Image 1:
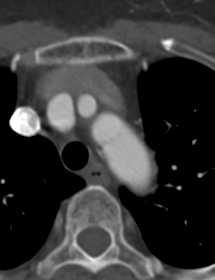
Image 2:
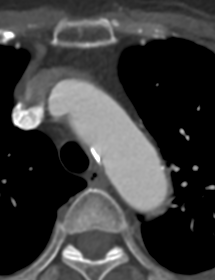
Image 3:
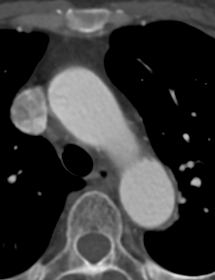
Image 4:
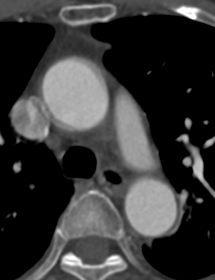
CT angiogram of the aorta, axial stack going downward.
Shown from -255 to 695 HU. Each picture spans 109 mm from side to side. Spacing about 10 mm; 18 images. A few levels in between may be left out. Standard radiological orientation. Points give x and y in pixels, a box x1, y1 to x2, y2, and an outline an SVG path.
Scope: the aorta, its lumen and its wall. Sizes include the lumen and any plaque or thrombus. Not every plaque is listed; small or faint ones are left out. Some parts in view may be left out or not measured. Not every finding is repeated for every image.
Image 4. Ascending aorta x1=42 y1=58 x2=107 y2=128: borderline calibre; not dissected or narrowed, 37 x 32 mm. Descending aorta x1=125 y1=180 x2=176 y2=235: no aneurysm, dissection or stenosis, measuring 29 by 26 mm.
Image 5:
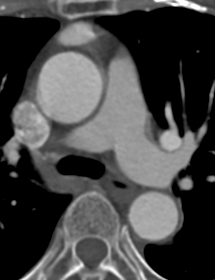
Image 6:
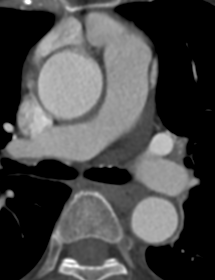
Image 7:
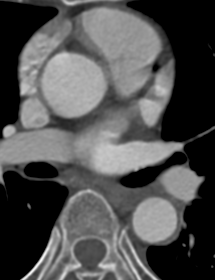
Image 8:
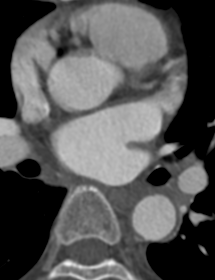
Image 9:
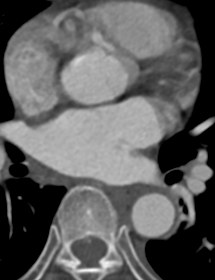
Image 8. Ascending aorta x1=48 y1=56 x2=121 y2=109: not aneurysmal, dissected or narrowed, about 27 mm wide, cut at a slant. Descending aorta x1=132 y1=195 x2=175 y2=239: not aneurysmal, dissected or narrowed, about 23 mm across.
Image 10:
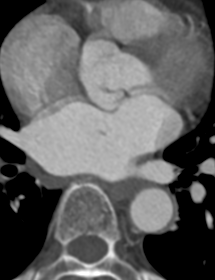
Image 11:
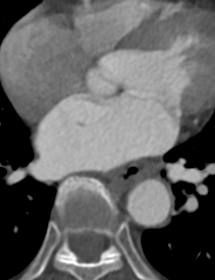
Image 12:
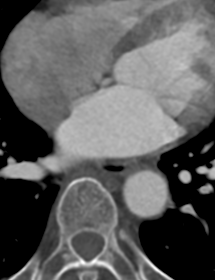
Image 10. Descending aorta x1=131 y1=189 x2=172 y2=231: not aneurysmal, dissected or narrowed, about 22 mm across.
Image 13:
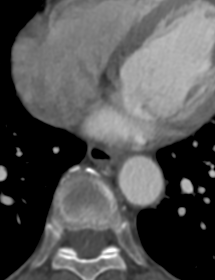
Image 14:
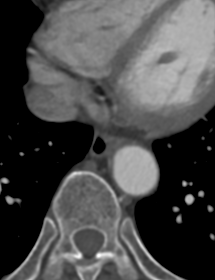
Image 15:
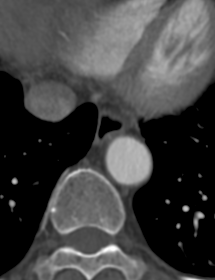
Image 13. Descending aorta x1=119 y1=156 x2=161 y2=204: single lumen, without aneurysm or stenosis, about 22 mm wide, cut at a slant.
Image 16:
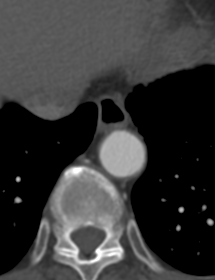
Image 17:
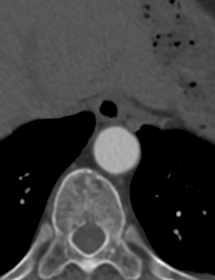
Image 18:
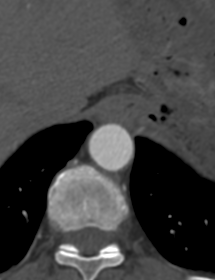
Image 17. Descending aorta x1=94 y1=127 x2=138 y2=172: not aneurysmal, dissected or narrowed, measuring 24 by 22 mm.
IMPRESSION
Borderline calibre of the ascending aorta, seen from images 4 to 5. No dissection or stenosis on these images. Atherosclerosis, with aortic wall calcification.